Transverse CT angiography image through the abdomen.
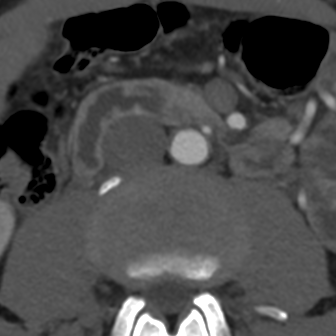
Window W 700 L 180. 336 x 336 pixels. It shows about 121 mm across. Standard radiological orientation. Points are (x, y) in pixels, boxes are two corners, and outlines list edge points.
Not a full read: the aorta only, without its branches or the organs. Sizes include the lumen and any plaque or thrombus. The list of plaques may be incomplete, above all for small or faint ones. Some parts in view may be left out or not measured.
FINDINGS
Abdominal aorta outline (180, 131) (194, 131) (205, 140) (205, 156) (200, 161) (184, 163) (173, 156) (173, 140): single lumen, without aneurysm or stenosis, measuring 13 by 12 mm.
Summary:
No aneurysm, dissection or stenosis here.